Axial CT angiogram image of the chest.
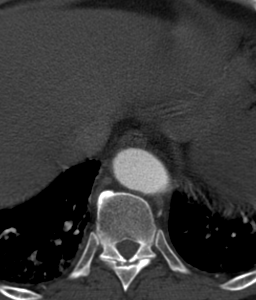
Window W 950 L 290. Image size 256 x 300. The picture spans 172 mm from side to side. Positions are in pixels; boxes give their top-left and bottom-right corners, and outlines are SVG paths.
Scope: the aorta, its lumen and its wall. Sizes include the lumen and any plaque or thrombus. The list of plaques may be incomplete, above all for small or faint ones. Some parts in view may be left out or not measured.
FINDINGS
Descending thoracic aorta x1=113 y1=149 x2=168 y2=193: not aneurysmal, dissected or narrowed, about 27 mm wide, cut at a slant. Contrast-filled lumen: near 460 HU.
Conclusion:
No aneurysm, dissection or stenosis here.